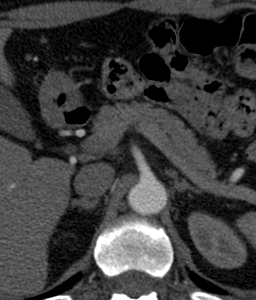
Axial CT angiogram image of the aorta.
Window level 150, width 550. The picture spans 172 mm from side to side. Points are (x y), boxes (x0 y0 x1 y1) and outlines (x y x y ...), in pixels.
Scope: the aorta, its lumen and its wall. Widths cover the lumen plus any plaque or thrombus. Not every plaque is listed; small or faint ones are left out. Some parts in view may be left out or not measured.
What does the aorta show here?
Aorta (143 205): no dissection or stenosis seen.